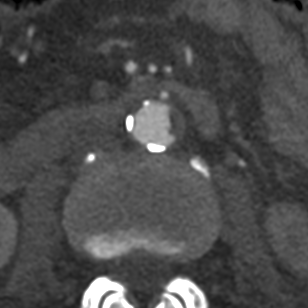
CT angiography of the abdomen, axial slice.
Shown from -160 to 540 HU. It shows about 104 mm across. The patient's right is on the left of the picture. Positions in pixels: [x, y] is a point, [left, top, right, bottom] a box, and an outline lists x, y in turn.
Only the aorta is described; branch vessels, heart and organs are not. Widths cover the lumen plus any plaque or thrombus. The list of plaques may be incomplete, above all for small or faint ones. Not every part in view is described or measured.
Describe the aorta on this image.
Abdominal aorta [123, 94, 180, 153]: not aneurysmal, dissected or narrowed, 20 x 19 mm. Contrast-filled lumen: outline [152, 102, 169, 106, 168, 133, 174, 140, 168, 145, 147, 144, 133, 137, 135, 113], about 290 HU. Non-calcified wall material: [135, 106], on the right anterior side; outline [171, 106, 176, 107, 180, 117, 177, 135, 169, 132], on the left side. Wall calcification: [129, 122], along the right wall; [146, 103], on the anterior side; [153, 148], along the posterior wall.